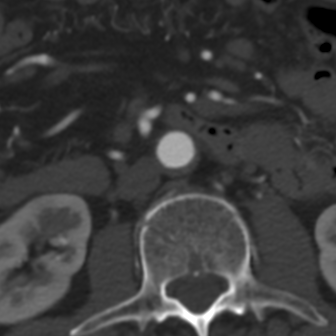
Transverse CT angiography image through the abdomen.
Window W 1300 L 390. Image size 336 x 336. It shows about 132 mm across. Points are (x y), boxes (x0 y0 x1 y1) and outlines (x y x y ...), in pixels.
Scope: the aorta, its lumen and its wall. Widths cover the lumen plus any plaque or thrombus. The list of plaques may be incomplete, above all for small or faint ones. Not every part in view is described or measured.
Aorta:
Abdominal aorta (156 132 196 174): not aneurysmal, dissected or narrowed, measuring 18 by 16 mm. Contrast-filled lumen: outline (168 132 183 132 192 141 194 155 184 166 165 166 157 157 157 145). Non-calcified wall material: outline (193 158 196 163 185 174 168 174 157 165 159 161 165 167 180 168), along the posterior wall, near 70 HU.
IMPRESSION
No aneurysm, dissection or stenosis here. Non-calcified plaque or thrombus.